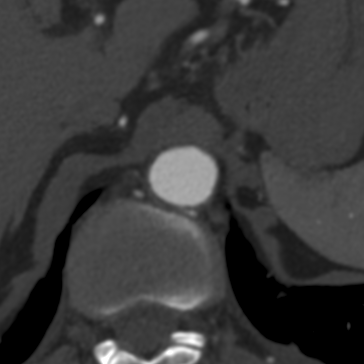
Axial CT angiogram image of the aorta.
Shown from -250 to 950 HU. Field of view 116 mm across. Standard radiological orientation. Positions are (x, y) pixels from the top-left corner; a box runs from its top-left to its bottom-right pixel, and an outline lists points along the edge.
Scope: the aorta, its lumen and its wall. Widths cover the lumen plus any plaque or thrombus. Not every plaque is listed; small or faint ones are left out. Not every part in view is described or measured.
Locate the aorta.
(149, 148)-(215, 206).
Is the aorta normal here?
Not aneurysmal, dissected or narrowed.
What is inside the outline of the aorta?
Lumen: near 520 HU.
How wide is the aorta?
22 x 18 mm.